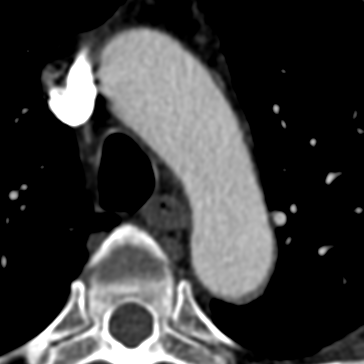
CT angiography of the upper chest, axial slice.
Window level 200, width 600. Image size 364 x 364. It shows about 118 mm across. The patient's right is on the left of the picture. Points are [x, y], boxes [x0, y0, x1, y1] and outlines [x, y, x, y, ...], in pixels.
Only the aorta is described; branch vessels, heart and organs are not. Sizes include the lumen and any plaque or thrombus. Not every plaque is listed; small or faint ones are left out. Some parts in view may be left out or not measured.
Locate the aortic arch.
Outline [131, 30, 159, 32, 186, 51, 207, 72, 236, 120, 271, 231, 271, 264, 267, 274, 254, 289, 242, 295, 214, 293, 200, 278, 191, 255, 194, 211, 183, 181, 119, 115, 115, 103, 101, 89, 105, 47].
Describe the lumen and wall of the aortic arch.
Patent lumen: near 310 HU.
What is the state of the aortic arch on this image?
Single lumen, without aneurysm or stenosis.
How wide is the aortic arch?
Seen along its length, about 30 mm in width.